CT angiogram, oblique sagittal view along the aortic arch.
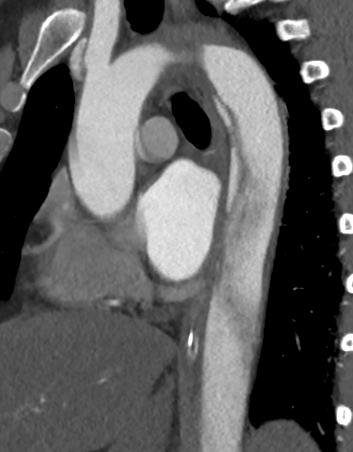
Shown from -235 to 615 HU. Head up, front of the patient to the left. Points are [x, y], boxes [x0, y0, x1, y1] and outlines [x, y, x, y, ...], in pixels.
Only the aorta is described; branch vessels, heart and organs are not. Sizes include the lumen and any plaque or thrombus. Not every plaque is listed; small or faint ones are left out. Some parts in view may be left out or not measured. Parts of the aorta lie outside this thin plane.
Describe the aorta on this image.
Aorta from the ascending part to the arch outline [146, 44, 158, 44, 168, 62, 162, 66, 141, 105, 138, 131, 143, 157, 134, 160, 131, 191, 128, 195, 79, 195, 83, 193, 77, 192, 74, 186, 69, 158, 70, 145, 76, 142, 77, 113, 87, 73, 83, 53, 90, 45, 113, 45, 112, 56, 118, 57]: not aneurysmal, dissected or narrowed.
Aorta from the arch to the descending thoracic part outline [182, 28, 215, 35, 214, 41, 228, 42, 217, 46, 236, 46, 228, 47, 255, 61, 273, 93, 282, 137, 273, 240, 262, 261, 264, 287, 237, 451, 202, 451, 207, 318, 230, 219, 234, 138, 198, 57, 203, 51, 171, 50, 178, 57, 169, 61, 159, 45, 169, 42, 163, 33]: dissection. True lumen: [243, 88]. False lumen: [222, 111]; [224, 382]; [233, 182]. Non-calcified plaque or thrombus: [197, 39]; [268, 250].
The ascending aorta is spared: Stanford type B.